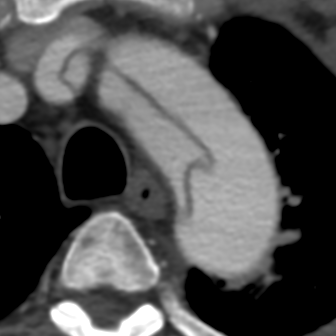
CT angiogram of the upper chest, axial slice.
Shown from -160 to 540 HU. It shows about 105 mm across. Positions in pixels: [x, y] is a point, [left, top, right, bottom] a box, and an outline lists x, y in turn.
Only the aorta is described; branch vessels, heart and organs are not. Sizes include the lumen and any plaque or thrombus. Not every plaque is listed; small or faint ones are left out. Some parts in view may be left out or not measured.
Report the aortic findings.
Aortic arch outline [125, 41, 155, 41, 189, 58, 224, 93, 260, 142, 275, 183, 275, 220, 269, 243, 245, 271, 216, 273, 193, 263, 184, 254, 178, 237, 178, 225, 184, 213, 169, 176, 137, 134, 126, 112, 103, 98, 103, 82, 114, 63, 114, 50]: dissection, with two lumens, seen along its length, about 30 mm in width. True lumen: [170, 148]. False lumen: [232, 215], about 300 HU.